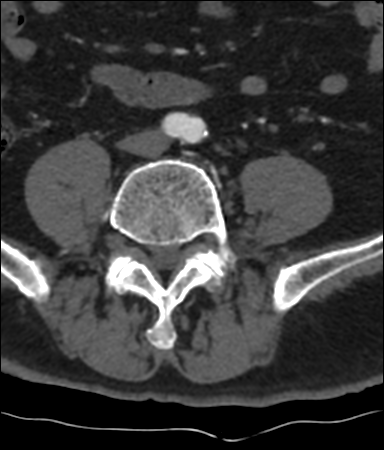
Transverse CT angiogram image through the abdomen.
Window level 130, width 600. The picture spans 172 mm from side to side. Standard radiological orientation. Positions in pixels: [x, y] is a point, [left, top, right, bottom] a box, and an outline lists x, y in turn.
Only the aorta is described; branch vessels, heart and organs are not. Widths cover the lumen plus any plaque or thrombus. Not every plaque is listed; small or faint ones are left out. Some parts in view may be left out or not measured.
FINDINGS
Abdominal aorta [164, 113, 206, 141]: no aneurysm, dissection or stenosis, short axis about 12 mm, close to where it divides. Lumen: about 270 HU. Wall calcification: [205, 133], on the left side.
IMPRESSION
No aneurysm, dissection or stenosis here. Atherosclerosis, with aortic wall calcification.